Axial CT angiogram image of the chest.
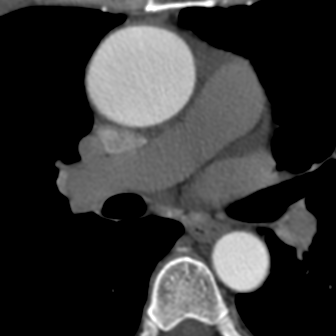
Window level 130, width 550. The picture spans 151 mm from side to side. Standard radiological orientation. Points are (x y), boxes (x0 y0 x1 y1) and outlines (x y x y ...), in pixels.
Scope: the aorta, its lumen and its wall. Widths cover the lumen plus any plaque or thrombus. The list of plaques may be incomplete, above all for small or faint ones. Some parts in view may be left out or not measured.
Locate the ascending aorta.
(88 26 193 126).
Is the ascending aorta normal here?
Aneurysmal dilatation.
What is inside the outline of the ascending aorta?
Lumen: about 250 HU.
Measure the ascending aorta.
About 47 mm across.
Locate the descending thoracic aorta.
(213 231 268 290).
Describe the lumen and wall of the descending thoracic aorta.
Lumen: about 310 HU.
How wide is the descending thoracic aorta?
Measuring 28 by 25 mm.
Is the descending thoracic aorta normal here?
No aneurysm, dissection or stenosis.